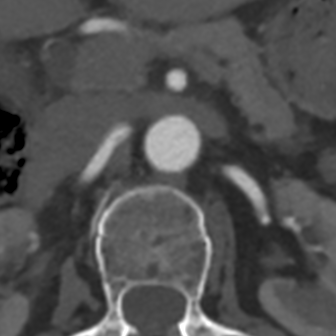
Transverse CT angiography image through the abdomen.
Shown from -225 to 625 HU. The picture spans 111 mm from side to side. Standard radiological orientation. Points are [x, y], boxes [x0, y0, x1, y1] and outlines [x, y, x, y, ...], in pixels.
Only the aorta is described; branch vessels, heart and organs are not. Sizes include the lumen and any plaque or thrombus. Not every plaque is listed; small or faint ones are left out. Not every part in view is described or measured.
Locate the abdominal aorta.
Outline [171, 117, 180, 117, 196, 133, 194, 154, 178, 168, 159, 166, 147, 150, 151, 131].
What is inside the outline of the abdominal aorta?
Contrast-filled lumen: near 380 HU.
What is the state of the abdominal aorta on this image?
No aneurysm, dissection or stenosis.
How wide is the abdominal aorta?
Diameter about 17 mm.